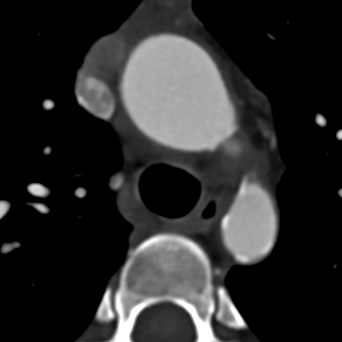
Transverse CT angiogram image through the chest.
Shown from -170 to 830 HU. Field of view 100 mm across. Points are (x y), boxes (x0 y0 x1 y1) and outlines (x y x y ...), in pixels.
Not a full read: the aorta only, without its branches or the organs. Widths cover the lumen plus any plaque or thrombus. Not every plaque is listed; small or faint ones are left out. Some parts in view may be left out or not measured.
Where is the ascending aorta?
(125 36 234 148).
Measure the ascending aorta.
About 28 mm wide, cut at a slant.
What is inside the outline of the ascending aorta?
Lumen: near 490 HU.
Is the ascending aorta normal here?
Single lumen, without aneurysm or stenosis.
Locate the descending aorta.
(219 186 273 263).
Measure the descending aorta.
Short axis about 15 mm (oblique cut).
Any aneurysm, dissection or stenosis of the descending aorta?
Single lumen, without aneurysm or stenosis.
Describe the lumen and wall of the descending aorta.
Lumen: (250 227). Wall calcification: (225 221), along the right wall; (242 191), along the anterior wall; (243 258), on the posterior side.